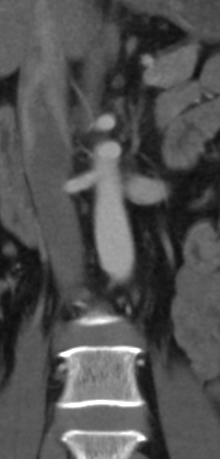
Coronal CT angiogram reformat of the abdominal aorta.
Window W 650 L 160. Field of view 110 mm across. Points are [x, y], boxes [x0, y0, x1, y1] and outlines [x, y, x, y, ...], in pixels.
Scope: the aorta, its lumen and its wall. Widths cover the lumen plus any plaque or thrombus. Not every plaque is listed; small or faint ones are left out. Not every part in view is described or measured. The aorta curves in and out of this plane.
Aorta:
Abdominal aorta outline [104, 144, 115, 144, 118, 150, 117, 155, 111, 158, 115, 177, 113, 181, 117, 188, 131, 255, 129, 267, 123, 276, 116, 276, 104, 265, 97, 239, 100, 183, 103, 178, 101, 176, 89, 178, 88, 175, 96, 172, 99, 147]: normal, only partly in this plane.
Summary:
Normal aorta here.